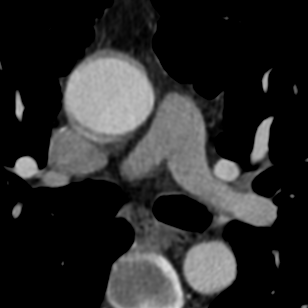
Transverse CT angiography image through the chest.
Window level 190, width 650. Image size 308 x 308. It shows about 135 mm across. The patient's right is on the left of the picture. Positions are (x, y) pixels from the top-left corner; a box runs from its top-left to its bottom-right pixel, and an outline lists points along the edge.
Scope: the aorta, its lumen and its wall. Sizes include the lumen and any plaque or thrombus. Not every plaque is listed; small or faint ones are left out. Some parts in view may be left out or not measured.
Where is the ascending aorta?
(65, 57)-(152, 140).
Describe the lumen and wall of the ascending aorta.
Contrast-filled lumen: near 320 HU.
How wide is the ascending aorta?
About 37 mm across.
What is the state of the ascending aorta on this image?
Slightly wide (borderline), with no dissection or stenosis.
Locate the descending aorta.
(185, 242)-(235, 291).
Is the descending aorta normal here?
Single lumen, without aneurysm or stenosis.
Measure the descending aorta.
Measuring 23 by 22 mm.
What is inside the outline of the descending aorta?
Contrast-filled lumen: near 280 HU.